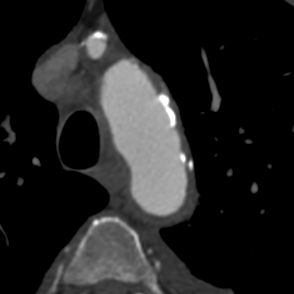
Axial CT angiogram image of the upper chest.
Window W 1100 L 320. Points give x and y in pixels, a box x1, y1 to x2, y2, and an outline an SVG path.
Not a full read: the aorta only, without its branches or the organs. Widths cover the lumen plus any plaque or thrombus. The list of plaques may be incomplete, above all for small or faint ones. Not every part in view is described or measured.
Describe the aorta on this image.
[{"segment": "aortic arch", "location": "outline M118 59H138L152 83L166 87L170 103L177 112V131L182 140V150L191 158V167L186 172V198L182 206L168 216L148 214L134 202L130 193V170L116 152L107 122L102 117L98 101L100 77Z", "finding": "single lumen, without aneurysm or stenosis", "calcified plaque": "(x=164, y=99); (x=183, y=158)"}]